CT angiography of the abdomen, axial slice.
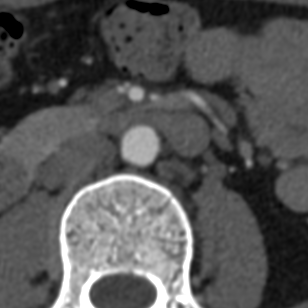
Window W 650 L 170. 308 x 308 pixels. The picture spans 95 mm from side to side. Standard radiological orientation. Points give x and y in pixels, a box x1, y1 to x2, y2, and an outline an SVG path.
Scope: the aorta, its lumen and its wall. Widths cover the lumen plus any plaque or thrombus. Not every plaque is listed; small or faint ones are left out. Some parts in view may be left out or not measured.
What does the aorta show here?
Abdominal aorta x1=123 y1=128 x2=156 y2=162: normal, about 11 mm across.